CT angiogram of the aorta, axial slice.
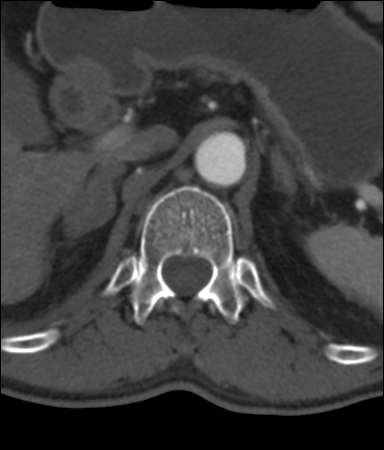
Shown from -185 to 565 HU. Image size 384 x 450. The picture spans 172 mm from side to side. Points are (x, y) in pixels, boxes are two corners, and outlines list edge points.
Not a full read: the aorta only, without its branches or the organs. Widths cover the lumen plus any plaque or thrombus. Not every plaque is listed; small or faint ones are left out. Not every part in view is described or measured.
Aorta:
Aorta (197, 134)-(243, 183): no aneurysm, dissection or stenosis, diameter about 22 mm. Lumen: about 350 HU.
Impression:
No aneurysm, dissection or stenosis here.